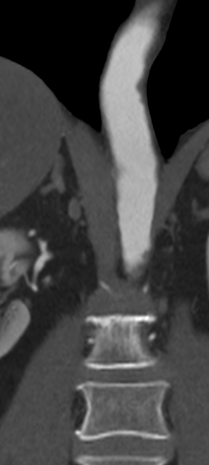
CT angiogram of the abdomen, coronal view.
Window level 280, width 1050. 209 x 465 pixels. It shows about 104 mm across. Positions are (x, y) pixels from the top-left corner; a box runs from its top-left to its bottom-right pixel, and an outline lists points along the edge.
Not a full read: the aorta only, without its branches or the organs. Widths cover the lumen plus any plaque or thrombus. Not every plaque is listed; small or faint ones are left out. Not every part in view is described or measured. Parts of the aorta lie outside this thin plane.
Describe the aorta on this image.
Aorta from the diaphragm to the abdominal part outline (137, 21) (148, 21) (152, 29) (135, 90) (143, 107) (155, 189) (147, 247) (134, 263) (128, 263) (119, 213) (122, 166) (118, 165) (114, 150) (103, 87) (114, 49): not aneurysmal, dissected or narrowed, up to about 18 mm wide on this picture.